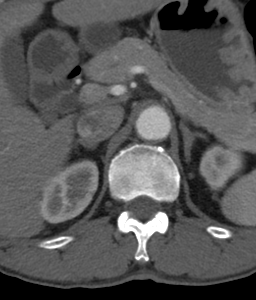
CT angiography of the abdomen, axial slice.
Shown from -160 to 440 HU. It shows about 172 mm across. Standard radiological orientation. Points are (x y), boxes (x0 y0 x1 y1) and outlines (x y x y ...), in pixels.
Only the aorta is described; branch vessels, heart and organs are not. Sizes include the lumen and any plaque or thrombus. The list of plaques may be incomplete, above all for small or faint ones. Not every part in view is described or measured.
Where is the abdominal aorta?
(136 106 170 142).
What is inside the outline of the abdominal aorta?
Patent lumen: about 250 HU.
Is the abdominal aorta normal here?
Not aneurysmal, dissected or narrowed.
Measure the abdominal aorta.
Measuring 25 by 23 mm.